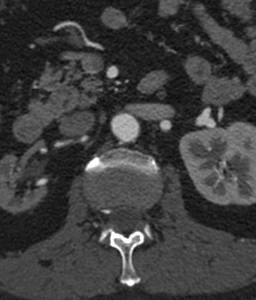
Axial CT angiogram image of the abdomen.
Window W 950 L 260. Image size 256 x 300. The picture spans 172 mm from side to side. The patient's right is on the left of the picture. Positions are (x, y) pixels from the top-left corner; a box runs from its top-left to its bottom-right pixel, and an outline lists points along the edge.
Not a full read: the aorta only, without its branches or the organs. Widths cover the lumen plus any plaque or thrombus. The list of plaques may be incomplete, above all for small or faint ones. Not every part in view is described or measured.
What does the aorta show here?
Abdominal aorta (112, 114)-(137, 140): not aneurysmal, dissected or narrowed, measuring 19 by 16 mm. Patent lumen: about 420 HU.